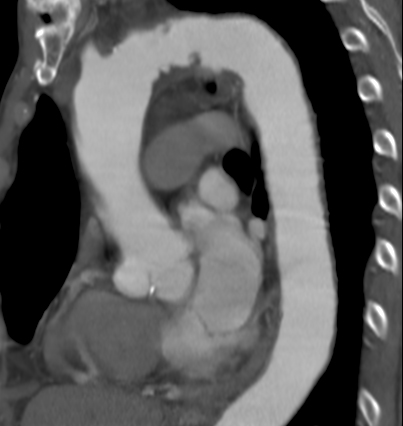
CT angiogram, oblique sagittal view along the aortic arch.
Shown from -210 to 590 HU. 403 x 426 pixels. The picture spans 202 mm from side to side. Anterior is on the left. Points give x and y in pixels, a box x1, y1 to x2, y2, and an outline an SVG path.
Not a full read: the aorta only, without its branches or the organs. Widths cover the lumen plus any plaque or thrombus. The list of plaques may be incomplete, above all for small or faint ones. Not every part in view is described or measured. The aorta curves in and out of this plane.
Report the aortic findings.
Aorta from the ascending part to the diaphragm x1=74 y1=15 x2=336 y2=425: mild dilatation in the arch, up to about 36 mm wide on this picture.